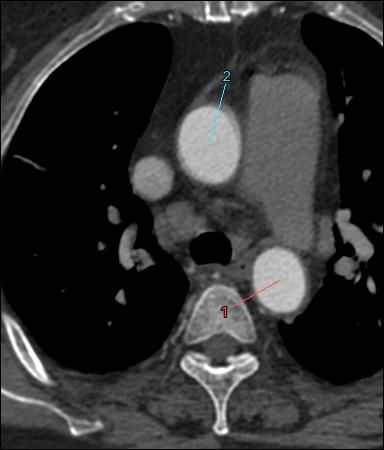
Transverse CT angiogram image through the chest.
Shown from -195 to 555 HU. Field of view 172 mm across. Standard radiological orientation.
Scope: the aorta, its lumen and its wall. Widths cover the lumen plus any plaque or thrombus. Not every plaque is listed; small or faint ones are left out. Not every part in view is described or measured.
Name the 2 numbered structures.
1. Lumen of the descending aorta.
2. Lumen of the ascending aorta.
No aneurysm, dissection or stenosis here.